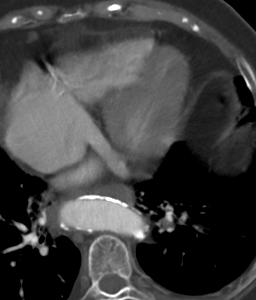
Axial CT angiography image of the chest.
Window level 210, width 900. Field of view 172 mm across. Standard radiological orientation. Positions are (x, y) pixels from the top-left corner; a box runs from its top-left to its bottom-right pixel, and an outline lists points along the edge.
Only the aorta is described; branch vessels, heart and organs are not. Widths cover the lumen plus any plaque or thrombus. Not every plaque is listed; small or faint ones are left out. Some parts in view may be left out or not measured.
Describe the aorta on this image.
Descending aorta (59, 196)-(148, 240): single lumen, without aneurysm or stenosis, seen along its length, about 24 mm in width. Lumen: outline (71, 199) (76, 201) (102, 200) (119, 204) (125, 208) (131, 208) (141, 216) (145, 224) (143, 231) (135, 232) (129, 236) (109, 230) (69, 228) (59, 222) (59, 210) (65, 201), about 400 HU. Calcified plaque: (62, 225); (90, 230); (109, 199); (139, 235).